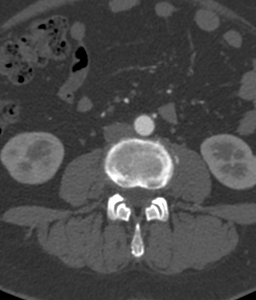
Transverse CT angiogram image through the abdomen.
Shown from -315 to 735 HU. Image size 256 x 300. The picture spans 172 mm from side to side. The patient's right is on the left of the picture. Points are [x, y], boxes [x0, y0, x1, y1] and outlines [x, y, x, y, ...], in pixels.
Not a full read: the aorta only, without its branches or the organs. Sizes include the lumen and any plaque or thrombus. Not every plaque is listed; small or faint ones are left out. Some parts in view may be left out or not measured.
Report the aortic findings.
[{"segment": "abdominal aorta", "location": "outline [141, 115, 149, 116, 153, 121, 153, 130, 148, 135, 140, 135, 134, 129, 134, 121]", "finding": "normal", "size": "measuring 14 by 13 mm"}]